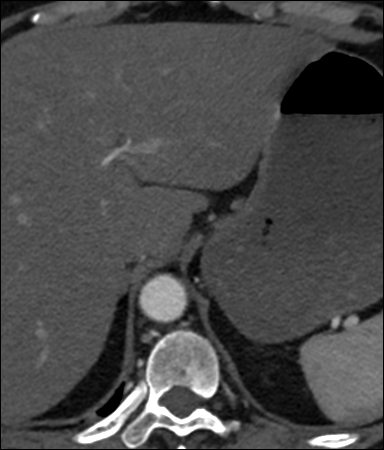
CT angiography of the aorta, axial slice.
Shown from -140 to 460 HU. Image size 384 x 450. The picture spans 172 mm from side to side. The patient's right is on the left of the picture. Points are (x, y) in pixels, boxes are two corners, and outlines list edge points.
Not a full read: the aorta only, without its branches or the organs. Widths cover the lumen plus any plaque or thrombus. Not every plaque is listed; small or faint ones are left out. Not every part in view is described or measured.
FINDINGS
Aorta (141, 276)-(185, 320): single lumen, without aneurysm or stenosis, measuring 21 by 20 mm.
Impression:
No aneurysm, dissection or stenosis here.